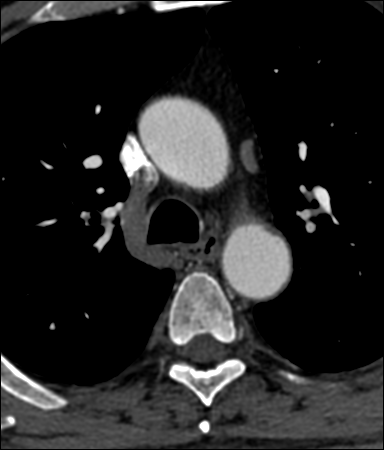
Transverse CT angiography image through the chest.
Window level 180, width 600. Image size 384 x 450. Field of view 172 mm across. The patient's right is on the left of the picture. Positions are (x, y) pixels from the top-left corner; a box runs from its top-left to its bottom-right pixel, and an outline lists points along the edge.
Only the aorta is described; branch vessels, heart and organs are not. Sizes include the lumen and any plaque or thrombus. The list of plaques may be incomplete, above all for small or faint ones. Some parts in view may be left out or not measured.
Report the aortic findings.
Ascending aorta: (140, 99)-(227, 186)
- finding: borderline calibre; not dissected or narrowed
- size: about 35 mm wide, cut at a slant
Descending aorta: (224, 222)-(288, 296)
- finding: no aneurysm, dissection or stenosis
- size: about 29 mm wide, cut at a slant